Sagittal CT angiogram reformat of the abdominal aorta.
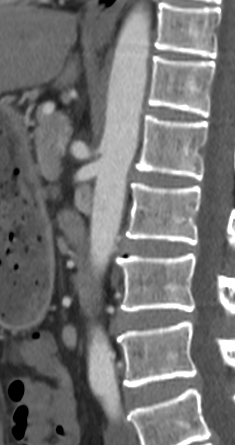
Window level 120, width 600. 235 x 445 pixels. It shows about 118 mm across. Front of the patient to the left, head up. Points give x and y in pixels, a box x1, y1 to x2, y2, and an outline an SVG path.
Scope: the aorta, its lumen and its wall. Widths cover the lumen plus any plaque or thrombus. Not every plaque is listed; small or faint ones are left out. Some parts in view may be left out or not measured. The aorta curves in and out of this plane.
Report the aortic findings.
Aorta from the descending thoracic part to the abdominal part outline M134 12L146 14L149 44L145 58V84L138 114L137 137L125 173V189L118 229L106 262L103 267H98L92 259V210L100 159L103 155L108 89L119 39Z: not aneurysmal, dissected or narrowed, up to about 18 mm wide on this picture.
Abdominal aorta x1=90 y1=334 x2=116 y2=385: not aneurysmal, dissected or narrowed, cut off-center by this plane.